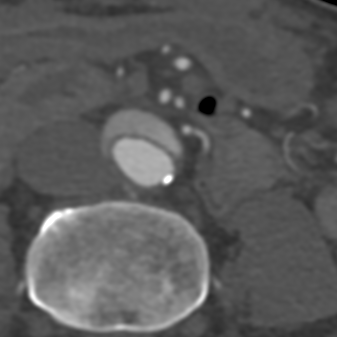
Transverse CT angiogram image through the abdomen.
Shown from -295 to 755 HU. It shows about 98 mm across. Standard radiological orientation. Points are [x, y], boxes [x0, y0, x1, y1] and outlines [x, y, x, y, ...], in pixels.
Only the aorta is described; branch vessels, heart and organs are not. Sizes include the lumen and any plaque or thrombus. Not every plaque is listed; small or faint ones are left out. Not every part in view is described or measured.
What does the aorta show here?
Abdominal aorta [107, 112, 177, 185]: dissected, with a true and a false lumen, 24 x 18 mm. True lumen: [141, 161], along the posterior wall. False lumen: outline [121, 112, 149, 114, 161, 121, 177, 140, 177, 150, 167, 150, 163, 143, 140, 134, 131, 125, 114, 132, 113, 118], along the anterior wall, about 240 HU. Calcified plaque: [167, 179], along the left posterior wall.